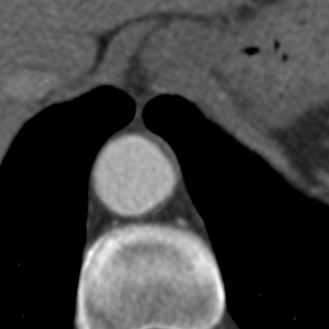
CT angiography of the aorta, axial slice.
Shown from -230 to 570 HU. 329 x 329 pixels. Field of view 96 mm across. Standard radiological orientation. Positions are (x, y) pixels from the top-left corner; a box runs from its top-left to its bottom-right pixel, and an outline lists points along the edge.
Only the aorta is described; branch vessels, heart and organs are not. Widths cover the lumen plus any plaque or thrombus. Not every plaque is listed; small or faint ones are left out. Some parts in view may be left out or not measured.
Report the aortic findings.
Aorta (96, 132)-(173, 214): not aneurysmal, dissected or narrowed, diameter about 23 mm. Contrast-filled lumen: near 300 HU.